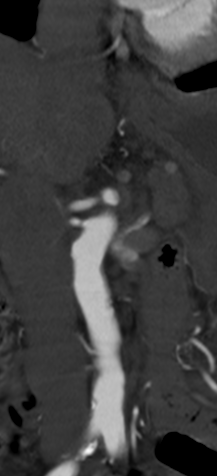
CT angiography of the abdomen, coronal view.
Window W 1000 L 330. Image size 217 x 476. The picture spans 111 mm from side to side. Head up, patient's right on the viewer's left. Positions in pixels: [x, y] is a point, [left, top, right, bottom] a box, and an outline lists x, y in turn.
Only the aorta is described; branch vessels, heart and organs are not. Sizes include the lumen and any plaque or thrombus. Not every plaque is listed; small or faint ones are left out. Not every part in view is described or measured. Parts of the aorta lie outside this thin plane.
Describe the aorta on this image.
Abdominal aorta outline [86, 222, 110, 240, 104, 250, 100, 271, 119, 335, 117, 355, 124, 375, 122, 415, 125, 440, 86, 440, 92, 418, 93, 388, 100, 373, 91, 333, 75, 290, 72, 250]: no aneurysm, dissection or stenosis, up to about 17 mm wide on this picture.